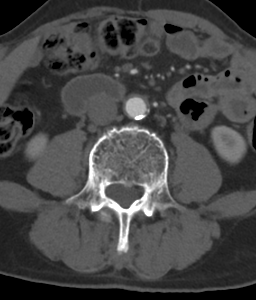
Transverse CT angiogram image through the abdomen.
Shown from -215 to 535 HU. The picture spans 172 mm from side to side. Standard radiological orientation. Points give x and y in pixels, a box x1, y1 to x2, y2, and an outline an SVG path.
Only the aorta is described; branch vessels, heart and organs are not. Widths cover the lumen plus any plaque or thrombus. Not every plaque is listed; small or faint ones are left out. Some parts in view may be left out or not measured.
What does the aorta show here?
Abdominal aorta: x1=126 y1=94 x2=148 y2=120
- finding: single lumen, without aneurysm or stenosis
- size: 18 x 15 mm
- contrast-filled lumen: outline M132 98H140L145 105L144 112L133 117L126 110V103Z, about 310 HU
- calcified plaque: (x=138, y=117), on the posterior side